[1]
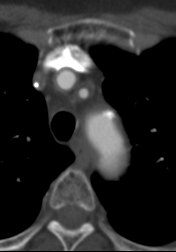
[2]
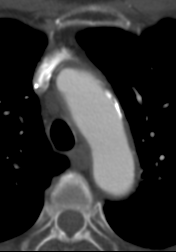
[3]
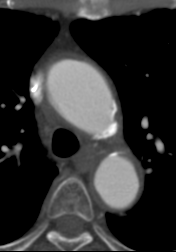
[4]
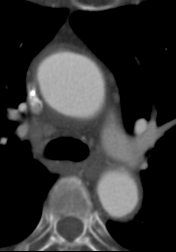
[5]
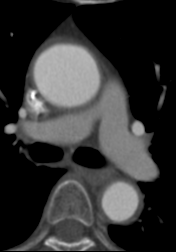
CT angiography of the aorta, axial stack going downward.
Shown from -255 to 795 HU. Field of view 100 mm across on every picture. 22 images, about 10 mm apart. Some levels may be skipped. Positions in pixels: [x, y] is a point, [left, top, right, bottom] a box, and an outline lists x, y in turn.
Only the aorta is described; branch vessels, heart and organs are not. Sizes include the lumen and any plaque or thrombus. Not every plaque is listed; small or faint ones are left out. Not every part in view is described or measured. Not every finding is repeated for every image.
Image 2. Aortic arch outline [78, 63, 89, 64, 98, 72, 111, 94, 116, 98, 121, 113, 127, 122, 139, 175, 134, 187, 127, 194, 117, 198, 107, 197, 97, 188, 93, 176, 91, 147, 73, 120, 65, 98, 57, 86, 59, 73, 63, 69]: single lumen, without aneurysm or stenosis, cut lengthwise, about 26 mm wide. Non-calcified plaque or thrombus: [87, 68]; [126, 129]. Wall calcification: [108, 95]; [116, 106].
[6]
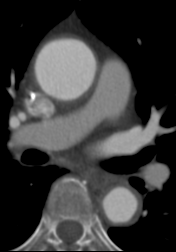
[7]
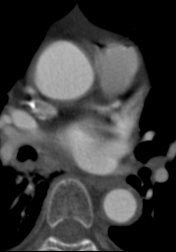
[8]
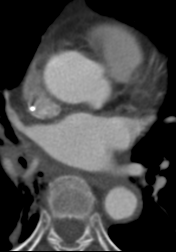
Image 7. Proximal ascending aorta [34, 41, 94, 99]: no aneurysm, dissection or stenosis, 34 x 33 mm. Descending thoracic aorta [103, 186, 141, 224]: single lumen, without aneurysm or stenosis, diameter about 22 mm. Contrast-filled lumen: [119, 205]. Non-calcified plaque or thrombus: [138, 203], along the left wall.
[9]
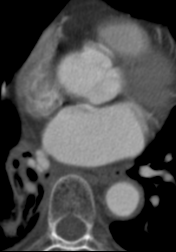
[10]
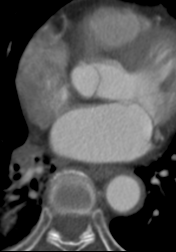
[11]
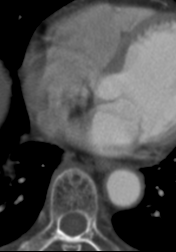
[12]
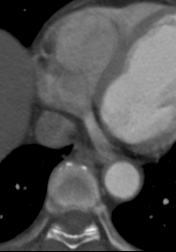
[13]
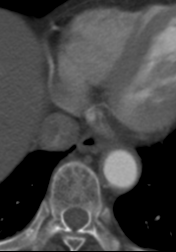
Image 11. Descending thoracic aorta [103, 169, 141, 207]: not aneurysmal, dissected or narrowed, about 22 mm across. Non-calcified plaque or thrombus: [105, 191], along the right wall.
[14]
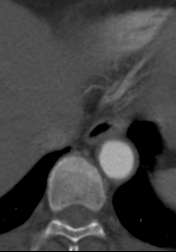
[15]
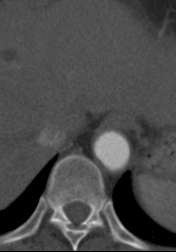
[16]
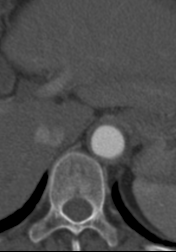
Image 14. Aorta [96, 135, 137, 180]: no aneurysm, dissection or stenosis, diameter about 25 mm. Contrast-filled lumen: [116, 159]. Non-calcified plaque or thrombus: [115, 138], along the anterior wall.
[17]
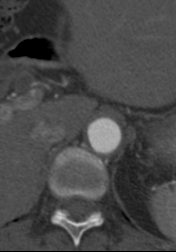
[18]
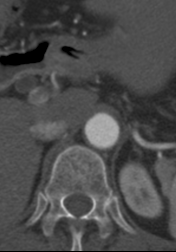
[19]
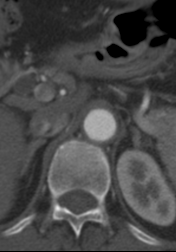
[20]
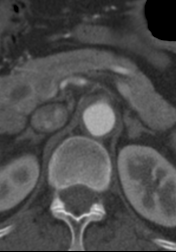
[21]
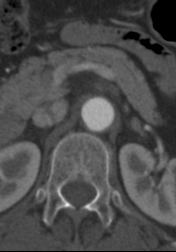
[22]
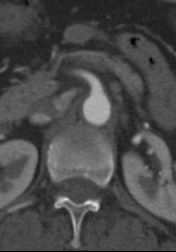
Image 19. Abdominal aorta [84, 109, 115, 140]: no aneurysm, dissection or stenosis, measuring 19 by 18 mm.
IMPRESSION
Borderline calibre of the ascending aorta, seen from images 4 to 9. No dissection or stenosis on these images. Atherosclerosis, with calcified and non-calcified wall material.